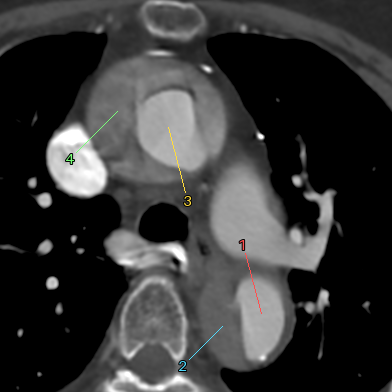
Axial CT angiography image of the chest.
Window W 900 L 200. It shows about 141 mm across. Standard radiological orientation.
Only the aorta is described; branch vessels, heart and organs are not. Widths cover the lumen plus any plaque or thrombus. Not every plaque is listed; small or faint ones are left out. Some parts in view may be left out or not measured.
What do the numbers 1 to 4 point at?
1. True lumen of the descending thoracic aorta.
2. False lumen of the descending thoracic aorta.
3. True lumen of the ascending aorta.
4. False lumen of the ascending aorta.
Dissection of the ascending aorta and descending thoracic aorta. Stanford type A dissection, since it involves the ascending aorta.